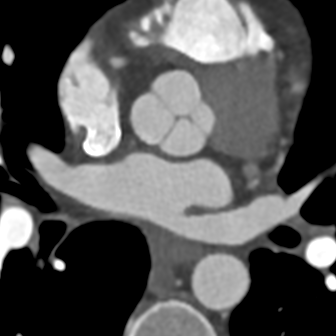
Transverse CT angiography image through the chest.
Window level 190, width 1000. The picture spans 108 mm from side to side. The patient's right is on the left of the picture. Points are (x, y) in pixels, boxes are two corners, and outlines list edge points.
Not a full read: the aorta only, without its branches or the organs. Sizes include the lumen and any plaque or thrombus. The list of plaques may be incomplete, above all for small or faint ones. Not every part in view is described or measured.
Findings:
Ascending aorta (132, 72)-(212, 154): unremarkable, about 26 mm across.
Descending aorta (192, 255)-(247, 308): normal, about 18 mm across.
Summary:
Normal aorta here.